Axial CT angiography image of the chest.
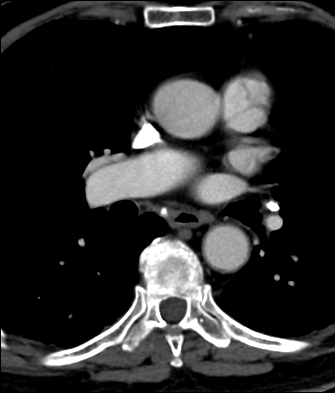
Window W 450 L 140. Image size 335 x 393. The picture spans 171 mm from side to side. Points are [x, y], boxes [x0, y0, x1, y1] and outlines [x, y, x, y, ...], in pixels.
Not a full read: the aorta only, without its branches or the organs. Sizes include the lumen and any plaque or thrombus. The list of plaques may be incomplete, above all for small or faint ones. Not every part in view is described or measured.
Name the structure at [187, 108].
Contrast-filled lumen of the ascending aorta.
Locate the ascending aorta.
[155, 81, 219, 137].
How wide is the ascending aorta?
Measuring 33 by 28 mm.
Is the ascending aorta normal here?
Single lumen, without aneurysm or stenosis.
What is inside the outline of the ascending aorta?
Contrast-filled lumen: about 200 HU.
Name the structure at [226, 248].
Contrast-filled lumen of the descending aorta.
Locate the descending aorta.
[200, 224, 252, 271].
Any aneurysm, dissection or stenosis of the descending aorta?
No aneurysm, dissection or stenosis.
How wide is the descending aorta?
Diameter about 26 mm.
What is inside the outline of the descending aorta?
Contrast-filled lumen: [226, 248], near 210 HU. Non-calcified plaque or thrombus: [202, 248], along the right wall; [249, 254], along the left wall.